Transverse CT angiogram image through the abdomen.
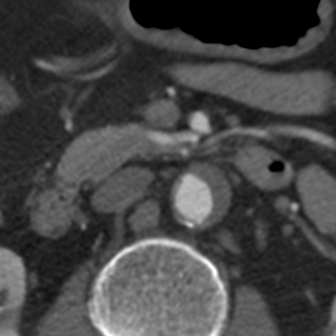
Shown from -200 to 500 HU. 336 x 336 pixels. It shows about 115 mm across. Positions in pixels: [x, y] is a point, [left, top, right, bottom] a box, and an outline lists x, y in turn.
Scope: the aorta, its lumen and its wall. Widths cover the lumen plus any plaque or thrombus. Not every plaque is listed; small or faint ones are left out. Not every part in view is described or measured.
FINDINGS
Abdominal aorta outline [195, 163, 210, 163, 228, 179, 230, 203, 227, 212, 208, 227, 189, 227, 181, 223, 171, 205, 175, 181]: non-enhancing wall thickening beside a narrowed lumen, diameter about 22 mm. Contrast-filled lumen: outline [185, 175, 197, 177, 209, 189, 211, 209, 201, 221, 190, 219, 177, 207, 177, 191], on the right side, taking 40% of the vessel's area, about 290 HU. Wall thickening: [181, 218], on the right posterior side; outline [195, 163, 210, 163, 228, 179, 230, 203, 227, 212, 208, 227, 201, 227, 200, 222, 212, 209, 210, 189, 197, 176, 184, 173], along the left anterior wall.
IMPRESSION
Non-enhancing wall thickening of the abdominal aorta.